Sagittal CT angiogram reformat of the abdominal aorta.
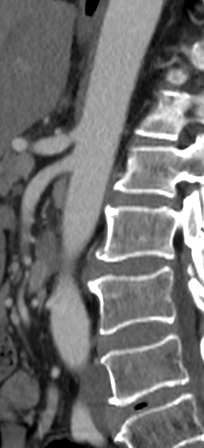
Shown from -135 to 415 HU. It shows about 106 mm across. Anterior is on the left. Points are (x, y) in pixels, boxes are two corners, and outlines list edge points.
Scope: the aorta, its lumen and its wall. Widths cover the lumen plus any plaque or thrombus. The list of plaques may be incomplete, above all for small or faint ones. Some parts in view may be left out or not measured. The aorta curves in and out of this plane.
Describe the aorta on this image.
Aorta from the descending thoracic part to the abdominal part outline (110, 0) (161, 0) (161, 5) (150, 38) (142, 49) (98, 214) (81, 248) (67, 258) (64, 216) (73, 170) (67, 169) (66, 164) (76, 149) (74, 132) (83, 116): no aneurysm, dissection or stenosis, greatest width here about 25 mm.
Abdominal aorta outline (62, 277) (68, 277) (68, 280) (73, 284) (86, 317) (88, 347) (84, 361) (80, 365) (71, 365) (63, 356) (56, 342) (52, 325) (50, 305): not aneurysmal, dissected or narrowed, up to about 18 mm wide on this picture.